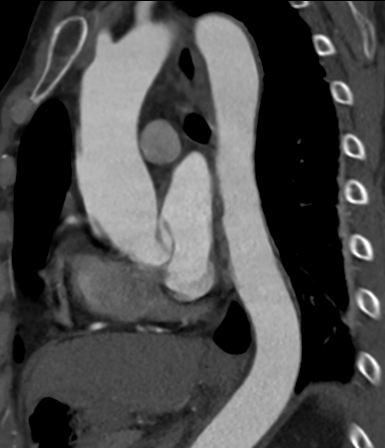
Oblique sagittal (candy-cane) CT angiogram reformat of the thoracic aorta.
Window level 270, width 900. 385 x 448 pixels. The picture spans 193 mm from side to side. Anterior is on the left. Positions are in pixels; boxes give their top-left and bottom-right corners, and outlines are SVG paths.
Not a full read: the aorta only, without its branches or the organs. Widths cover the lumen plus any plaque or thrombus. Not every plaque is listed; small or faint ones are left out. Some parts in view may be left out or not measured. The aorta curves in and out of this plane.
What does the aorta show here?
Ascending aorta x1=75 y1=21 x2=173 y2=231: slightly wide (borderline), with no dissection or stenosis, greatest width here about 35 mm.
Aorta from the arch to the diaphragm outline M208 14L238 26L256 65L253 178L300 338V360L289 398L251 447H191L243 384L257 352L251 316L229 269V246L222 225L224 202L215 164L218 136L211 128L217 119L207 64L195 39L197 21Z: not aneurysmal, dissected or narrowed, up to about 24 mm wide on this picture.